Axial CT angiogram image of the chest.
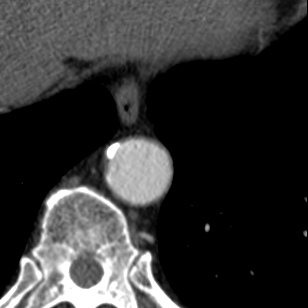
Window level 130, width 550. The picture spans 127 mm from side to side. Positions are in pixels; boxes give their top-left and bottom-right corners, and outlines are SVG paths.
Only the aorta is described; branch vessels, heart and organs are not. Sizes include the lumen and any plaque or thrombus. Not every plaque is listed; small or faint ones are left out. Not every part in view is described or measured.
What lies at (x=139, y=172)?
Patent lumen of the descending aorta.
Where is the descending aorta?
x1=103 y1=139 x2=170 y2=203.
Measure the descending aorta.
Measuring 29 by 26 mm.
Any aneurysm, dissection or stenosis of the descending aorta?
Not aneurysmal, dissected or narrowed.
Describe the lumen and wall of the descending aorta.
Patent lumen: about 250 HU. Wall calcification: (x=110, y=151), along the right anterior wall.